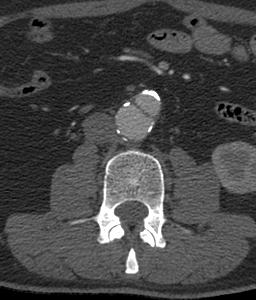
Transverse CT angiogram image through the abdomen.
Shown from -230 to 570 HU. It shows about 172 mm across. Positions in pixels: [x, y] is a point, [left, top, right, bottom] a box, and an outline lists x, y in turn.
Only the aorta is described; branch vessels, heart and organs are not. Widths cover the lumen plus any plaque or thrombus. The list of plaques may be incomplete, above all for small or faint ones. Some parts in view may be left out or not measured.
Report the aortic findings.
Abdominal aorta outline [143, 88, 154, 89, 160, 94, 162, 99, 161, 110, 156, 117, 154, 130, 147, 138, 141, 141, 125, 141, 116, 131, 116, 112, 138, 90]: dissected, with a true and a false lumen, measuring 41 by 27 mm. True lumen: outline [140, 90, 142, 90, 142, 93, 146, 96, 148, 95, 155, 99, 160, 106, 160, 110, 155, 116, 152, 117, 143, 111, 132, 98], on the left anterior side, about 180 HU. False lumen: outline [133, 100, 143, 112, 154, 119, 153, 122, 150, 122, 152, 125, 146, 129, 148, 133, 139, 139, 136, 139, 133, 135, 129, 138, 127, 135, 121, 134, 118, 129, 118, 127, 121, 126, 118, 125, 116, 121, 120, 108, 129, 107], on the right posterior side, about 190 HU. Wall calcification: [118, 131], on the right posterior side; [126, 104], along the right anterior wall; [149, 129], along the left posterior wall; [154, 94], along the left anterior wall.